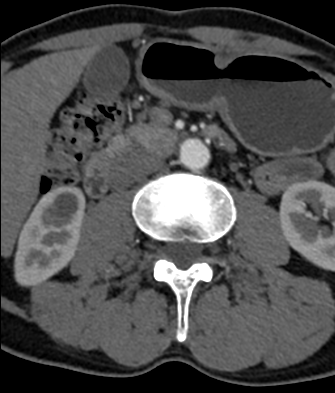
CT angiogram of the abdomen, axial slice.
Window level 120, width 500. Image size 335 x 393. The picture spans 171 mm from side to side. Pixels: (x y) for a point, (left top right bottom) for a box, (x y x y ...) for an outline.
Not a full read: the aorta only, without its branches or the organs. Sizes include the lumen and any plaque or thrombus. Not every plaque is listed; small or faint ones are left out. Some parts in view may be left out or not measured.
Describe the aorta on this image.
Abdominal aorta (181 140 207 168): single lumen, without aneurysm or stenosis, about 14 mm across.